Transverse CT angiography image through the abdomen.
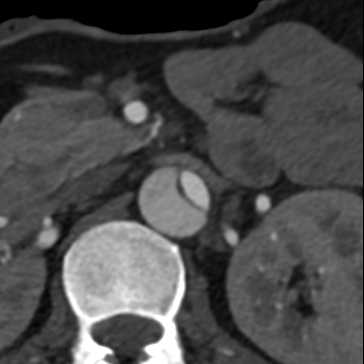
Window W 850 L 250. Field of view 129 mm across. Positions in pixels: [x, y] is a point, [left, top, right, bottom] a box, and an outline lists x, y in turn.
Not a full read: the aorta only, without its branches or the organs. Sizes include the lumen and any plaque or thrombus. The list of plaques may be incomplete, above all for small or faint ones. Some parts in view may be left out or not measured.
Findings:
Abdominal aorta outline [164, 167, 190, 169, 204, 181, 206, 220, 192, 235, 158, 233, 150, 227, 140, 210, 140, 191, 144, 181]: dissection, measuring 25 by 24 mm. True lumen: [196, 191], on the left anterior side. False lumen: outline [164, 167, 175, 168, 175, 189, 188, 205, 192, 209, 204, 210, 204, 223, 190, 235, 158, 233, 140, 210, 140, 191, 144, 181], about 290 HU.
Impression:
Dissection of the abdominal aorta.